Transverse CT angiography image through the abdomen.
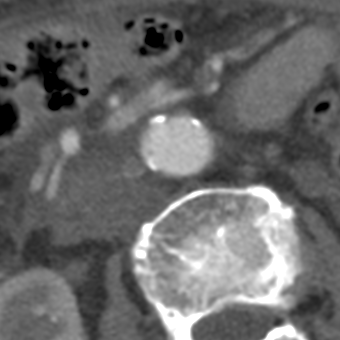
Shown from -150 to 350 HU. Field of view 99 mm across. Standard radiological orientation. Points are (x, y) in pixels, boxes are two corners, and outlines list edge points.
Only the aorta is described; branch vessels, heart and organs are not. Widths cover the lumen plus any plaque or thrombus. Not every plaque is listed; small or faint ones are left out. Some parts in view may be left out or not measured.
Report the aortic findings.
Abdominal aorta outline (157, 115) (198, 117) (203, 122) (210, 138) (210, 153) (201, 167) (191, 172) (168, 172) (147, 164) (142, 143) (149, 134) (149, 123): single lumen, without aneurysm or stenosis, measuring 20 by 17 mm. Wall calcification: (160, 119), on the right anterior side; (195, 122), along the left anterior wall.